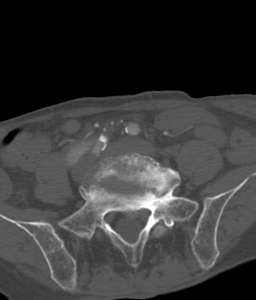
Transverse CT angiography image through the lower abdomen.
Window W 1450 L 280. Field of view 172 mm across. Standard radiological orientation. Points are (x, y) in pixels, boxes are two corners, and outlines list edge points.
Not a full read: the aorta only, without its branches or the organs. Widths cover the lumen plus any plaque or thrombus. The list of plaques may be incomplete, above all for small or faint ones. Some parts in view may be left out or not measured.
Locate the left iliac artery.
(128, 124)-(138, 134).
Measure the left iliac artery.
Measuring 8 by 7 mm.
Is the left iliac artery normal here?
No aneurysm, dissection or stenosis.
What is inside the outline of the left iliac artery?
Lumen: about 240 HU.